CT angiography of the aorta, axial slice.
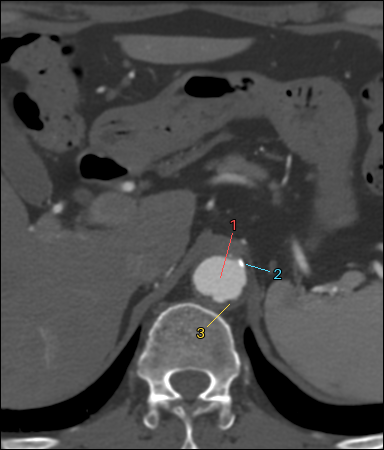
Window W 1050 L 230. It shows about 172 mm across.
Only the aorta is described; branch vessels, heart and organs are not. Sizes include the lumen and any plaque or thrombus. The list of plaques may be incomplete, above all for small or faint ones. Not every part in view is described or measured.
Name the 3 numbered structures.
1. Patent lumen of the aorta.
2. Wall calcification in the aorta.
3. Non-calcified plaque or thrombus in the aorta.
No aneurysm, dissection or stenosis here. Atherosclerosis, with calcified and non-calcified wall material.